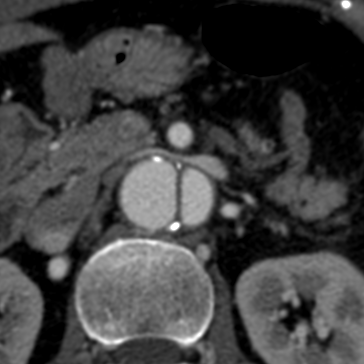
CT angiography of the abdomen, axial slice.
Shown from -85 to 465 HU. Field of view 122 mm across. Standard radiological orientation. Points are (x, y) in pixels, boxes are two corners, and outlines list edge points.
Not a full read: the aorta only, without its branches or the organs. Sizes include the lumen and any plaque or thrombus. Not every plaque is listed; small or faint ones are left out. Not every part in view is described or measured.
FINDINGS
Abdominal aorta (120, 149)-(211, 230): dissection, measuring 32 by 26 mm. True lumen: outline (186, 169) (197, 169) (211, 185) (211, 208) (195, 226) (183, 224) (180, 215) (180, 183), along the left wall, about 280 HU. False lumen: (149, 195), on the right side, about 270 HU. Wall calcification: (157, 159), on the anterior side; (175, 226), on the posterior side.
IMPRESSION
Dissection of the abdominal aorta. Aortic wall calcification.